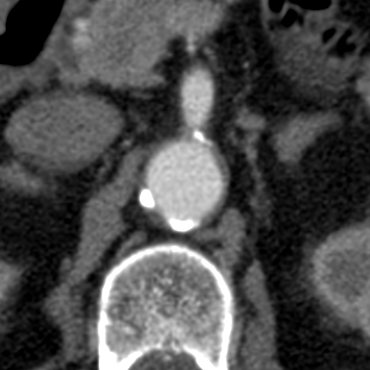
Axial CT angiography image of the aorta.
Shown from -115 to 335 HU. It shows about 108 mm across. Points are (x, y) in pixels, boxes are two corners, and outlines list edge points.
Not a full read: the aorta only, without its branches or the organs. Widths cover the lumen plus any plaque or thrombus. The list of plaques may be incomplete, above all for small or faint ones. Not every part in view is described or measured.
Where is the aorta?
Outline (191, 132) (203, 132) (215, 144) (222, 192) (199, 225) (177, 232) (140, 201) (140, 188) (149, 160) (168, 143) (180, 141).
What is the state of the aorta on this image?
No dissection or stenosis seen; the true width is hard to judge on this cut.
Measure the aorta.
Short axis about 23 mm (oblique cut).
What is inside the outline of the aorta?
Contrast-filled lumen: about 230 HU. Wall calcification: (146, 198), along the right wall; (180, 226), on the posterior side; (198, 135), along the left anterior wall.